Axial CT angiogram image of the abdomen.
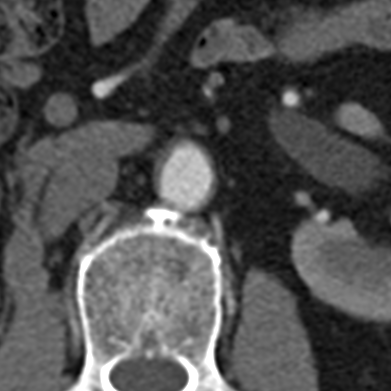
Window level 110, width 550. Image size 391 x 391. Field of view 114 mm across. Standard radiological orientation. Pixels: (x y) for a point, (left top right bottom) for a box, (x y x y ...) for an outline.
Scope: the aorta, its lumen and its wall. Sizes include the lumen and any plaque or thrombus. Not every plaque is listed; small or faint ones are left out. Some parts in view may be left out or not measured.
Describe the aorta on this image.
Abdominal aorta (156 142 210 208): single lumen, without aneurysm or stenosis, measuring 20 by 16 mm.